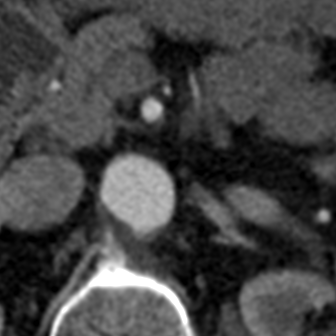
Axial CT angiography image of the abdomen.
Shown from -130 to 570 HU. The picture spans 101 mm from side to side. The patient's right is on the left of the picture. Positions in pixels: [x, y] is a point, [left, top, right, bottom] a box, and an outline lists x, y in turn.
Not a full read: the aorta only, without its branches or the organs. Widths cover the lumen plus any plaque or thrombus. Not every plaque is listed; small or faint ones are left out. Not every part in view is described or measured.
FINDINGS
Abdominal aorta outline [126, 158, 151, 162, 172, 185, 172, 211, 165, 227, 142, 241, 128, 241, 113, 234, 99, 212, 106, 171, 113, 162]: single lumen, without aneurysm or stenosis, about 22 mm wide, cut at a slant. Patent lumen: [138, 192]. Non-calcified wall material: outline [101, 201, 137, 231, 158, 226, 161, 231, 142, 241, 122, 239, 101, 218], along the right posterior wall.
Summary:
No aneurysm, dissection or stenosis here. Atherosclerosis, with non-calcified plaque or thrombus.